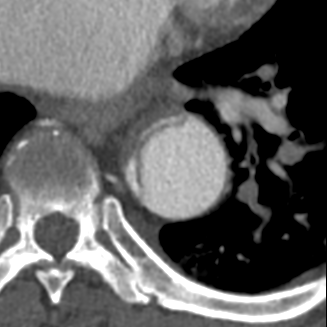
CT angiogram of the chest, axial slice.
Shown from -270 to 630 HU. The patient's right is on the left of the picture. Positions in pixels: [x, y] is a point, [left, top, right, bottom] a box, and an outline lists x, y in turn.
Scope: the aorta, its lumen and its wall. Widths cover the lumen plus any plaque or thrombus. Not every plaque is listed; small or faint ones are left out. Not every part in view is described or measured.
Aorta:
Descending thoracic aorta [124, 112, 227, 219]: dissection. True lumen: [131, 175], on the right side; [157, 126], on the right anterior side. False lumen: [189, 179], near 380 HU.
Impression:
Dissection of the descending thoracic aorta.